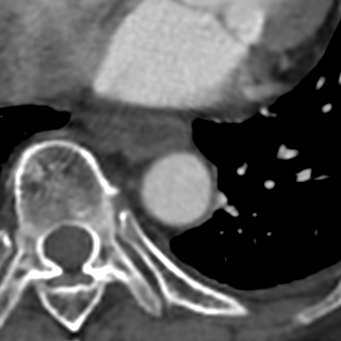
Axial CT angiogram image of the chest.
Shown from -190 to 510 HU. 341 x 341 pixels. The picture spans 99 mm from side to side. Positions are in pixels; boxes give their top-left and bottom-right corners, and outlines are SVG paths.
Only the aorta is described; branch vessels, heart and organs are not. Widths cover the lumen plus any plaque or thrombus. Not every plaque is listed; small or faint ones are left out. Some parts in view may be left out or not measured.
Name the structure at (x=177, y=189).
Contrast-filled lumen of the descending aorta.
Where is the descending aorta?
Outline M175 152L196 157L210 178V199L205 211L190 223H166L144 201L146 174L163 157Z.
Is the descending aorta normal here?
Not aneurysmal, dissected or narrowed.
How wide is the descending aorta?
About 20 mm across.
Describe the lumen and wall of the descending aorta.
Contrast-filled lumen: about 300 HU.